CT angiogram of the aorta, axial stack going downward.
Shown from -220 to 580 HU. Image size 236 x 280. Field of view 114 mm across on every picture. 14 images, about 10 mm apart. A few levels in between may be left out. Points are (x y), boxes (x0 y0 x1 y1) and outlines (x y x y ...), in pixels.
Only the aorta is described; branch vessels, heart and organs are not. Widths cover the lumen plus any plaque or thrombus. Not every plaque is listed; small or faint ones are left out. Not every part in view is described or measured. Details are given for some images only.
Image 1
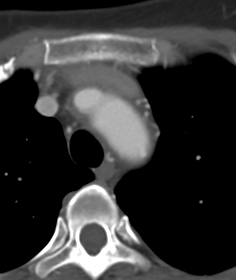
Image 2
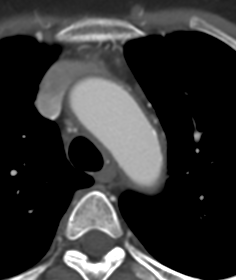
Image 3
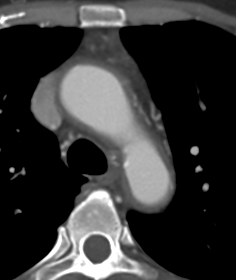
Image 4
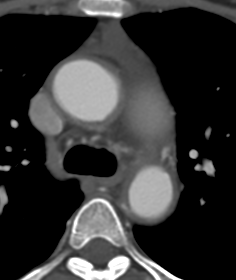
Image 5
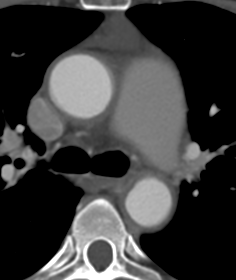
Image 2. Aortic arch outline (88 78 101 78 119 85 136 102 158 133 162 162 159 173 151 184 135 181 118 164 113 153 78 119 73 111 70 102 71 91 79 82): not aneurysmal, dissected or narrowed, seen along its length, about 25 mm in width.
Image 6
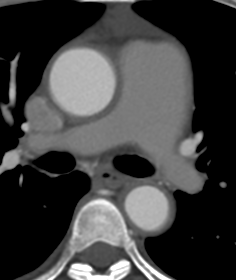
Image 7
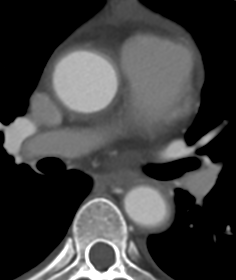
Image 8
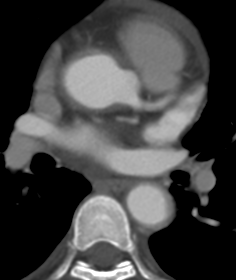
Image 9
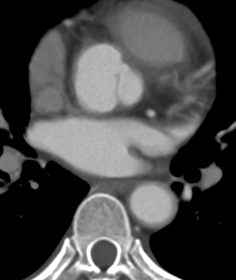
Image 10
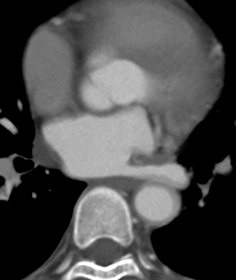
Image 7. Ascending aorta outline (80 50 101 56 115 70 115 93 103 108 96 111 83 112 69 108 57 95 53 85 53 73 59 61 70 53): no aneurysm, dissection or stenosis, about 30 mm across. Descending thoracic aorta outline (138 187 155 189 165 202 165 216 160 222 138 223 125 210 125 197): no aneurysm, dissection or stenosis, 21 x 18 mm.
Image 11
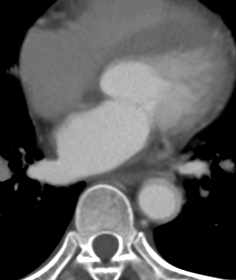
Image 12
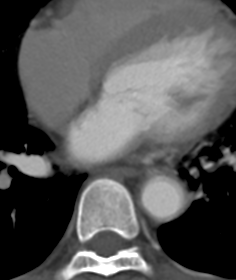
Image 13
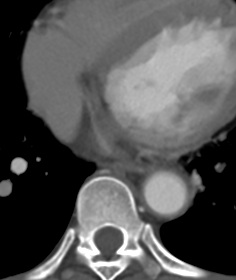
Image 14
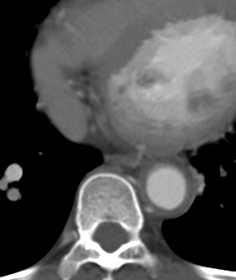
Image 14. Aorta outline (162 167 176 170 184 180 183 199 173 208 163 208 155 204 148 194 149 176): no aneurysm, dissection or stenosis, 20 x 18 mm.
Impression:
No aneurysm, dissection or stenosis on these images.